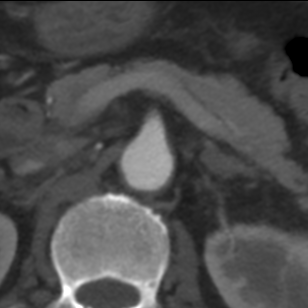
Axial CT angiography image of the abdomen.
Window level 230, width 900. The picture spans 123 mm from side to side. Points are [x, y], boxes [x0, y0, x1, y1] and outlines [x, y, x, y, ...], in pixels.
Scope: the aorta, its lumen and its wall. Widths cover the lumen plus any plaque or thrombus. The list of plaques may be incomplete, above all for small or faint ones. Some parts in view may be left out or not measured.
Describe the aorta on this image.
Abdominal aorta outline [141, 134, 156, 135, 170, 154, 170, 172, 156, 188, 134, 186, 122, 167, 126, 150]: no aneurysm, dissection or stenosis, diameter about 21 mm.